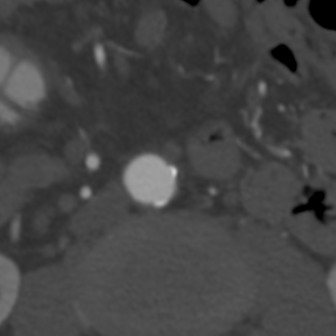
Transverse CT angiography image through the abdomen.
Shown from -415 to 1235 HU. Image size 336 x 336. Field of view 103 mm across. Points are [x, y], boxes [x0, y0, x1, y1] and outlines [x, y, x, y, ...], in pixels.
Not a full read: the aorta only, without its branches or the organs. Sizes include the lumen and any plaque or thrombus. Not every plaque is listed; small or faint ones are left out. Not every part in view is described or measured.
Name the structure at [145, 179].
Patent lumen of the abdominal aorta.
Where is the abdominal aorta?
[125, 155, 176, 209].
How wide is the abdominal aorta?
Measuring 17 by 16 mm.
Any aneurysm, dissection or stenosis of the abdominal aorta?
Single lumen, without aneurysm or stenosis.
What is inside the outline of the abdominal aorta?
Patent lumen: about 600 HU. Wall calcification: [160, 202], on the posterior side; [173, 171], on the left anterior side.